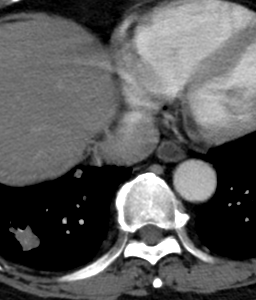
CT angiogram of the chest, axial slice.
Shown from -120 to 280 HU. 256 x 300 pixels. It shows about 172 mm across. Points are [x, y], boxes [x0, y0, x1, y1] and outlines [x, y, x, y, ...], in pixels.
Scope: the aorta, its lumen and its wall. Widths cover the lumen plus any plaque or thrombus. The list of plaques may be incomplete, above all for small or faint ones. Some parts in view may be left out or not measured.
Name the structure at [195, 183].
Contrast-filled lumen of the descending thoracic aorta.
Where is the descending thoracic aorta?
[175, 161, 213, 199].
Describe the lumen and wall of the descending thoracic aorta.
Contrast-filled lumen: near 160 HU.
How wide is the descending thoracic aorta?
27 x 25 mm.
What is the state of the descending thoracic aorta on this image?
Not aneurysmal, dissected or narrowed.